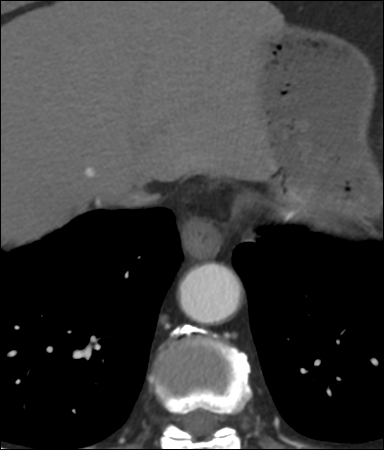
Axial CT angiography image of the chest.
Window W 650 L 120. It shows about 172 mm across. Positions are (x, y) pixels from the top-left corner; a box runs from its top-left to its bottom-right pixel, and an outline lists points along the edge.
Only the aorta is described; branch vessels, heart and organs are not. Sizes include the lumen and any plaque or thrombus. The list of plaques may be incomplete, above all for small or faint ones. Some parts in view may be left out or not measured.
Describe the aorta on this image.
Descending thoracic aorta (180, 264)-(239, 321): not aneurysmal, dissected or narrowed, diameter about 27 mm.